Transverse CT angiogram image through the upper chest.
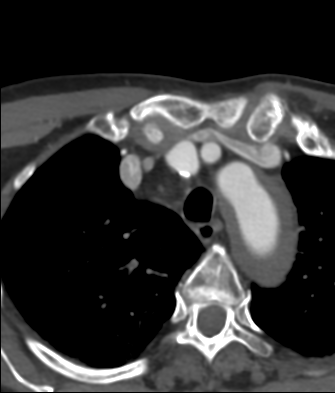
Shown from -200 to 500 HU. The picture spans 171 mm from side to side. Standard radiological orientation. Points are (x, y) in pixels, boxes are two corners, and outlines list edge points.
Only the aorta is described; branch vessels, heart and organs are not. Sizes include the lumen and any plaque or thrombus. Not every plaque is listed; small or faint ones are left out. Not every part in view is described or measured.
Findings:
Aortic arch outline (236, 161) (257, 166) (263, 173) (277, 178) (287, 190) (294, 209) (294, 252) (290, 265) (282, 278) (273, 286) (260, 285) (247, 275) (232, 257) (227, 228) (217, 200) (214, 174) (222, 166): non-enhancing thickening of the wall, seen along its length, about 35 mm in width. Lumen: outline (232, 162) (241, 162) (251, 170) (256, 181) (268, 194) (274, 207) (278, 223) (277, 232) (274, 244) (267, 252) (258, 253) (246, 242) (236, 210) (217, 182) (217, 176) (221, 170), taking 45% of the vessel's area. Wall thickening: (267, 268).
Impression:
Non-enhancing wall thickening of the aortic arch.